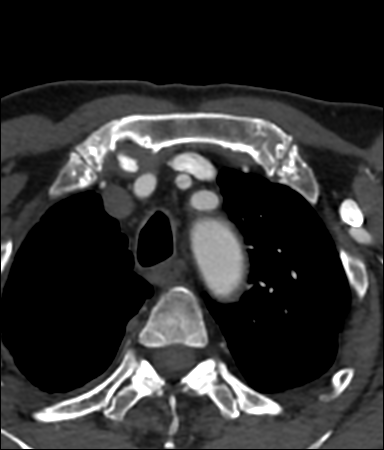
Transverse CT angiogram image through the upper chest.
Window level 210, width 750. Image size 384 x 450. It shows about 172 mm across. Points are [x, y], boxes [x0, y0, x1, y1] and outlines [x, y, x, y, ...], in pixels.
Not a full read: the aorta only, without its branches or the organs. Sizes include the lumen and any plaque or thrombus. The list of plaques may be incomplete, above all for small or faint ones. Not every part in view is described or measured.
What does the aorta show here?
Aortic arch [191, 218, 242, 296]: single lumen, without aneurysm or stenosis, cut lengthwise, about 20 mm wide.